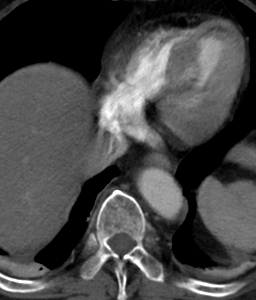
Axial CT angiography image of the chest.
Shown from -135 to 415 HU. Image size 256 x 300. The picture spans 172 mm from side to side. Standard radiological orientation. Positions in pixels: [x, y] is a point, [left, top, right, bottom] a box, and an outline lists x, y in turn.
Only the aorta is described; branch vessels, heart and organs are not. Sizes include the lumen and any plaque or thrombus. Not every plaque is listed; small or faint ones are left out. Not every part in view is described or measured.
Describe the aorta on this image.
Descending aorta: [140, 169, 180, 216]
- finding: no aneurysm, dissection or stenosis
- size: short axis about 22 mm (oblique cut)